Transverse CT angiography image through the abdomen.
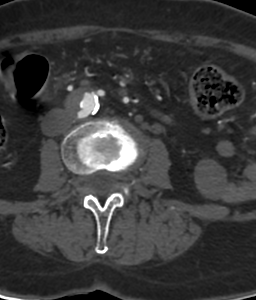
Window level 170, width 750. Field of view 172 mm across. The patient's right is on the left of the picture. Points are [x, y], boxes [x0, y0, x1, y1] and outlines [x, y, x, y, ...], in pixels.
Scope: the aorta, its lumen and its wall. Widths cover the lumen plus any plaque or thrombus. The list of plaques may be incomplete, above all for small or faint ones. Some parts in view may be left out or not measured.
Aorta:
Abdominal aorta [69, 89, 94, 117]: dissected, with a true and a false lumen, 20 x 17 mm. True lumen: outline [85, 93, 91, 93, 93, 95, 94, 107, 86, 116, 78, 117, 78, 112, 83, 109, 81, 107, 84, 102, 83, 98], along the left posterior wall, about 370 HU. False lumen: [74, 103], on the right anterior side, near 70 HU.
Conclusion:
Dissection of the abdominal aorta.